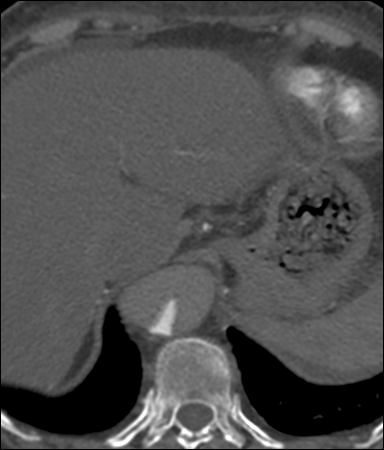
Transverse CT angiogram image through the aorta.
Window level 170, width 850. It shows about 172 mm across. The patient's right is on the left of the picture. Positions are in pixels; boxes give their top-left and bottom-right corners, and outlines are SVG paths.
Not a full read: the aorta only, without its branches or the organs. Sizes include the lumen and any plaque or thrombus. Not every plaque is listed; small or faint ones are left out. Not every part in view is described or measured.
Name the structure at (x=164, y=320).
True lumen of the aorta.
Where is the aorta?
x1=125 y1=267 x2=210 y2=335.
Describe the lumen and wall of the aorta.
True lumen: (x=164, y=320), on the posterior side, near 380 HU. Non-calcified plaque or thrombus: (x=182, y=283), around most of the circumference, about 90 HU.
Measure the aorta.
Short axis about 28 mm (oblique cut).
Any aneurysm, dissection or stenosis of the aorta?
Dissection.